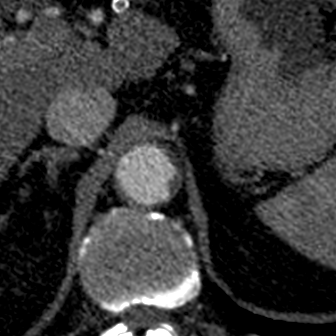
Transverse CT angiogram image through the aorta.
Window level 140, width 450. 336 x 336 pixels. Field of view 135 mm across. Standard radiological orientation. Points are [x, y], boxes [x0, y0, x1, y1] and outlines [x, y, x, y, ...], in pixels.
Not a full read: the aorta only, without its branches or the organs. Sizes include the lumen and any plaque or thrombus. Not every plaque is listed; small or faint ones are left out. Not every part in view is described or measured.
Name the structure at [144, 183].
Lumen of the aorta.
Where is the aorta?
[116, 144, 179, 206].
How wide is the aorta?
About 25 mm across.
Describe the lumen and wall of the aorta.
Lumen: outline [150, 145, 155, 145, 167, 157, 175, 173, 167, 180, 167, 199, 144, 204, 126, 194, 119, 184, 121, 180, 116, 176, 116, 171, 118, 162, 129, 151, 136, 146, 144, 146, 150, 152]. Non-calcified wall material: [172, 161], on the left anterior side; outline [176, 172, 179, 173, 179, 182, 170, 193, 168, 180], on the left side.
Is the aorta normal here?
Single lumen, without aneurysm or stenosis.